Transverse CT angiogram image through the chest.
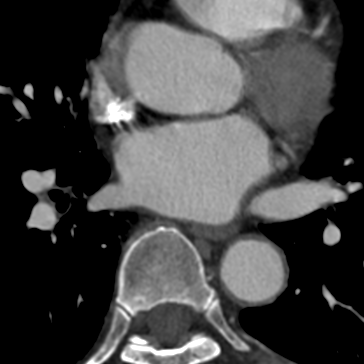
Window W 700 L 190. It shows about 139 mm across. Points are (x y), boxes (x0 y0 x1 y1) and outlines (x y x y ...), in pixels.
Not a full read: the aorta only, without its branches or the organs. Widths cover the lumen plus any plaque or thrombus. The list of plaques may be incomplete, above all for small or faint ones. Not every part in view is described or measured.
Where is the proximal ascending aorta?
(123 23 243 118).
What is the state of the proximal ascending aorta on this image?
Slightly wide (borderline), with no dissection or stenosis.
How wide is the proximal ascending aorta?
About 35 mm wide, cut at a slant.
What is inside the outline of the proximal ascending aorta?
Lumen: about 280 HU.
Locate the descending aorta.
(221 240 283 302).
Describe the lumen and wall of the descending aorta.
Lumen: about 280 HU.
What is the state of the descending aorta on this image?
No aneurysm, dissection or stenosis.
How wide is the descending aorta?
Measuring 25 by 24 mm.